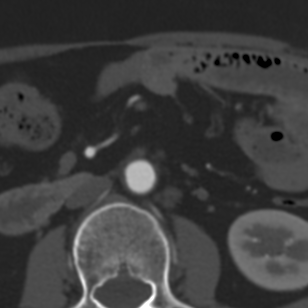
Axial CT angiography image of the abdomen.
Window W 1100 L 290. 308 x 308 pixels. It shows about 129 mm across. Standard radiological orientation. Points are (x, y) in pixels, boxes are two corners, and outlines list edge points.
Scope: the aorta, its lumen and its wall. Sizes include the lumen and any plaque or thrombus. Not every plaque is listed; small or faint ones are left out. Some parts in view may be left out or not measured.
FINDINGS
Abdominal aorta outline (136, 160) (145, 160) (154, 171) (154, 183) (145, 192) (132, 191) (125, 181) (125, 168): no aneurysm, dissection or stenosis, diameter about 13 mm.
Impression:
No aneurysm, dissection or stenosis here.